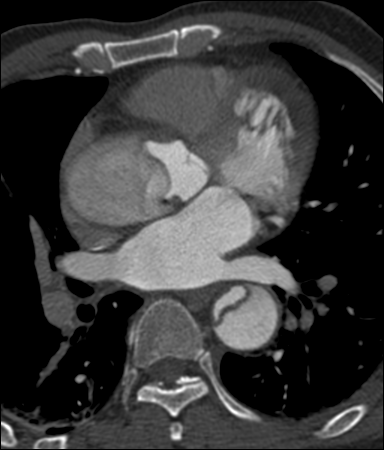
CT angiography of the chest, axial slice.
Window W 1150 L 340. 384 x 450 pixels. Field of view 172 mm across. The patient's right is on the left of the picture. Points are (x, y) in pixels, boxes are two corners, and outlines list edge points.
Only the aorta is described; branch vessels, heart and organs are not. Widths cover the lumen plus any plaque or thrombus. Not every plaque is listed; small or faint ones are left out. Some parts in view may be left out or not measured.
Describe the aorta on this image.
Descending thoracic aorta outline (244, 284) (260, 285) (278, 305) (278, 320) (273, 334) (263, 345) (251, 350) (237, 350) (226, 345) (213, 329) (215, 301) (234, 285): dissected, with a true and a false lumen, about 30 mm across. True lumen: (234, 295), along the right anterior wall, near 520 HU. False lumen: (250, 325), about 480 HU.